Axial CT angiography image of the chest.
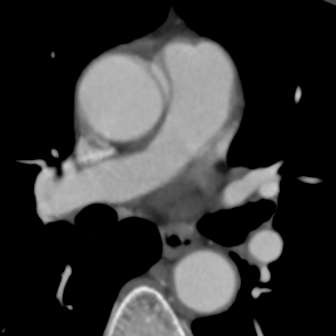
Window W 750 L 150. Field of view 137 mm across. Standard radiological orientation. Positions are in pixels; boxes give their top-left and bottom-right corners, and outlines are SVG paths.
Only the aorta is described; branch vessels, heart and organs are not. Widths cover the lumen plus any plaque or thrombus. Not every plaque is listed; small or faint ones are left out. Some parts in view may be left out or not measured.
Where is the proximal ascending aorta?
x1=79 y1=54 x2=169 y2=139.
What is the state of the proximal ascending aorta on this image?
Slightly wide (borderline), with no dissection or stenosis.
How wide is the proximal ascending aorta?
About 35 mm across.
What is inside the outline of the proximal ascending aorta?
Contrast-filled lumen: about 290 HU.
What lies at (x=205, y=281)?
Contrast-filled lumen of the descending aorta.
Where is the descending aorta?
x1=175 y1=252 x2=233 y2=311.
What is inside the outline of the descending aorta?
Contrast-filled lumen: about 300 HU.
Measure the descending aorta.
Measuring 25 by 24 mm.
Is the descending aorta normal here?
No aneurysm, dissection or stenosis.